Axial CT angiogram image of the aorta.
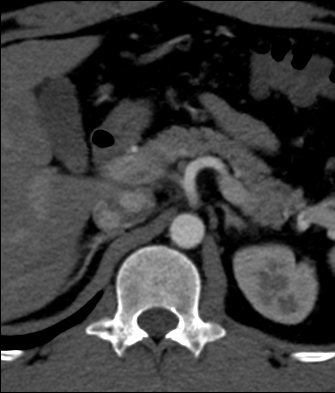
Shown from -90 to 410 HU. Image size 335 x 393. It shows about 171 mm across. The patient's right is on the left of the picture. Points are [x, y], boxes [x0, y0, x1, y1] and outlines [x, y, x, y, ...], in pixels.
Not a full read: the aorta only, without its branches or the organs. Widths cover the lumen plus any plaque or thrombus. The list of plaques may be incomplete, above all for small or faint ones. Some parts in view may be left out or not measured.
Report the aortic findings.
Aorta outline [182, 215, 195, 217, 202, 224, 201, 238, 193, 245, 181, 245, 172, 238, 174, 220]: normal, measuring 16 by 16 mm.